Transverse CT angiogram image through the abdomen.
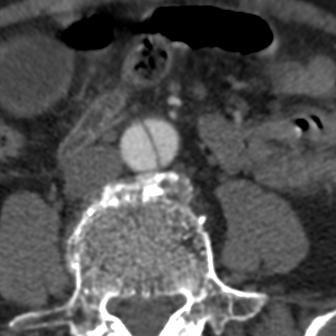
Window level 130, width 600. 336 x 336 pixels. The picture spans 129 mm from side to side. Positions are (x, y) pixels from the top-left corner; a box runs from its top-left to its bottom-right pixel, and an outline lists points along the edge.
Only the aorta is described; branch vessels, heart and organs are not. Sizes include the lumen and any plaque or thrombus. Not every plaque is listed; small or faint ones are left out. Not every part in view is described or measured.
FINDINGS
Abdominal aorta (122, 122)-(175, 168): dissected, with a true and a false lumen, 22 x 18 mm. True lumen: outline (133, 126) (140, 126) (144, 131) (155, 155) (154, 167) (135, 168) (124, 158) (122, 139), along the right wall, about 260 HU. False lumen: (164, 137), along the left wall, about 250 HU.
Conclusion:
Dissection of the abdominal aorta.